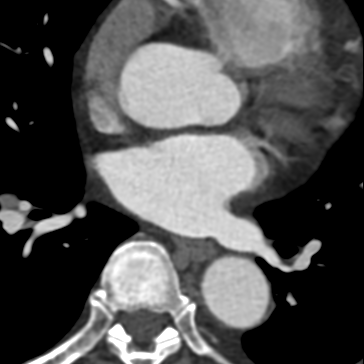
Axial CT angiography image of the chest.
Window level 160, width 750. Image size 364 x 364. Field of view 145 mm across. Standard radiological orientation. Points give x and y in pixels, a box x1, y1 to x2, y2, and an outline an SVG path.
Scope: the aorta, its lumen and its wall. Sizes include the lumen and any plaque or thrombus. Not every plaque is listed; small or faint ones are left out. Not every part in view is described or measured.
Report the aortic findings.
Proximal ascending aorta: outline M148 44H171L215 56L220 61V71L235 84L240 93L237 110L215 124L153 127L133 119L119 102L121 74L127 60L139 48Z
- finding: no dissection or stenosis seen; the true width is hard to judge on this cut
- size: short axis about 34 mm (oblique cut)
Descending thoracic aorta: outline M224 257L247 259L261 272L266 282V308L261 318L252 325L237 327L227 324L216 317L204 301V275L215 261Z
- finding: unremarkable
- size: 29 x 25 mm